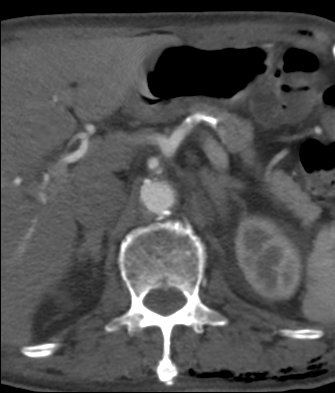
Axial CT angiography image of the abdomen.
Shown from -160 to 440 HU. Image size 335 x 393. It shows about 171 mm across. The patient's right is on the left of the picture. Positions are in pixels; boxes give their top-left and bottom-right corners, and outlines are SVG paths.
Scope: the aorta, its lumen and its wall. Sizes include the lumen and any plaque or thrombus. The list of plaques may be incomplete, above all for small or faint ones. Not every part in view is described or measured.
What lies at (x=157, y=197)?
Contrast-filled lumen of the abdominal aorta.
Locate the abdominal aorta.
x1=134 y1=174 x2=178 y2=220.
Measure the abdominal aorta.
Diameter about 24 mm.
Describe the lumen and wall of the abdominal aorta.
Contrast-filled lumen: outline M151 182L165 185L171 190V204L159 213L149 209L141 198V188L145 183Z, taking 45% of the vessel's area, about 250 HU. Wall thickening: (x=139, y=204), along the right wall; (x=154, y=217), on the posterior side; (x=164, y=181), along the left anterior wall. Calcified plaque: (x=166, y=212), along the left posterior wall.
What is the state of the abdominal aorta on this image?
Non-enhancing thickening of the wall.